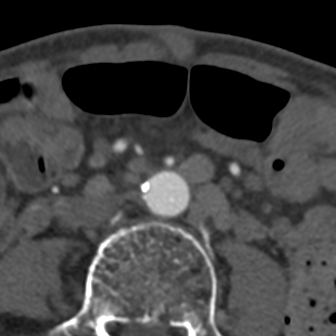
CT angiogram of the abdomen, axial slice.
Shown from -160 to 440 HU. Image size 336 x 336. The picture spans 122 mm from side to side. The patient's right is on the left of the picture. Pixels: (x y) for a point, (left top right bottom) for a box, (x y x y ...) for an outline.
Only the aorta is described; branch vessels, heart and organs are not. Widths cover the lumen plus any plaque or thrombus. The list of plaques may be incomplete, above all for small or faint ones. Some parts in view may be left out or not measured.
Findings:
Abdominal aorta (141 173 188 215): no aneurysm, dissection or stenosis, diameter about 16 mm. Calcified plaque: (144 187), on the right side.
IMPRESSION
No aneurysm, dissection or stenosis here. Atherosclerosis, with aortic wall calcification.